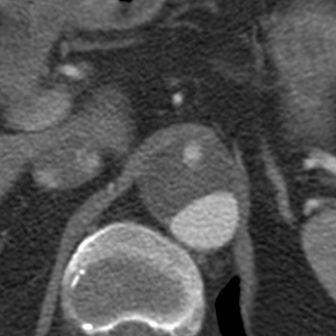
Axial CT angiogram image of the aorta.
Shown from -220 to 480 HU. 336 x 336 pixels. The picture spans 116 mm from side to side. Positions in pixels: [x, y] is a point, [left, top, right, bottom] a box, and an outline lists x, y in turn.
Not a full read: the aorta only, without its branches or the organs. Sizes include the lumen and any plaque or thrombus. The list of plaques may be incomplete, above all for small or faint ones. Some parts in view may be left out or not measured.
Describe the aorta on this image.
Aorta: [141, 140, 237, 247]
- finding: dissection
- size: about 31 mm wide, cut at a slant
- true lumen: [208, 222], on the left posterior side, near 260 HU
- false lumen: [191, 152], on the anterior side, about 210 HU
- non-calcified wall material: [169, 186], on the right anterior side, near 30 HU